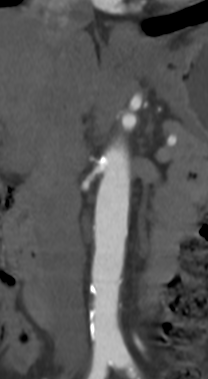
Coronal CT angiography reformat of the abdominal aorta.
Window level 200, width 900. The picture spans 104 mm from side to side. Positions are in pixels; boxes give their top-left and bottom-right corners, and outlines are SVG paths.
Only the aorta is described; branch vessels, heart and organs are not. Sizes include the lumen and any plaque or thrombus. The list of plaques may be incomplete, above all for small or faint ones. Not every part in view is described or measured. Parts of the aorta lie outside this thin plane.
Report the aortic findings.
Abdominal aorta outline M113 148H120L124 153L128 181L127 231L118 276L123 280L117 286L114 314L120 334L115 340L121 342H96L90 332V311L94 307L90 286L94 282L97 252L93 226L97 222L99 189L105 177L103 164Z: single lumen, without aneurysm or stenosis, greatest width here about 16 mm. Calcified plaque: (x=92, y=289); (x=92, y=328).